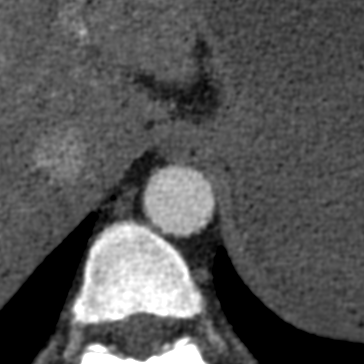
CT of the aorta, axial slice.
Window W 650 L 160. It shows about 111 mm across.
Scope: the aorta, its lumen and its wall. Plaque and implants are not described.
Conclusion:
Contrast-enhanced, arterial phase. The aortic blood measures about 290 HU. Normal aorta.